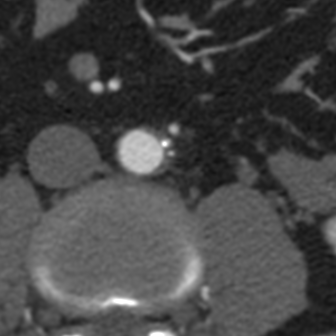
Transverse CT angiography image through the abdomen.
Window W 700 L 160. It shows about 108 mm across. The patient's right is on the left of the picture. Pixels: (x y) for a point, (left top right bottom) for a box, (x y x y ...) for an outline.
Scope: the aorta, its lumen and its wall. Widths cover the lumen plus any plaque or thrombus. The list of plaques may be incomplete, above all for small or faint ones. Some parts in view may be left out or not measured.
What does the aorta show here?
Abdominal aorta: (120 130 169 173)
- finding: not aneurysmal, dissected or narrowed
- size: 17 x 14 mm
- contrast-filled lumen: (139 152)